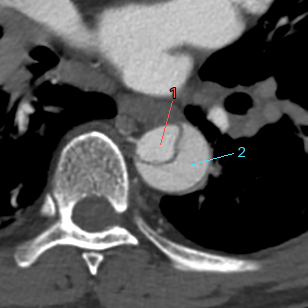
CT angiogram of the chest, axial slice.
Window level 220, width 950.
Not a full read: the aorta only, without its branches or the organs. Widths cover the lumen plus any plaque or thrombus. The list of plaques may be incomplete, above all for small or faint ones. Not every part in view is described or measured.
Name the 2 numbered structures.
1. True lumen of the descending aorta.
2. False lumen of the descending aorta.
Dissection of the descending aorta.